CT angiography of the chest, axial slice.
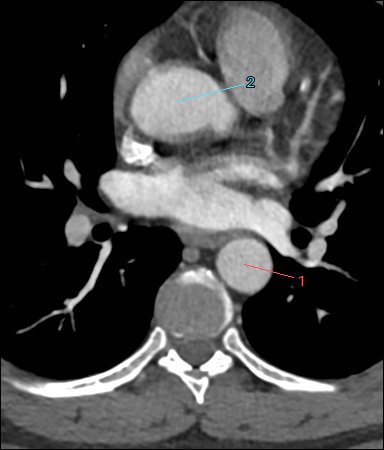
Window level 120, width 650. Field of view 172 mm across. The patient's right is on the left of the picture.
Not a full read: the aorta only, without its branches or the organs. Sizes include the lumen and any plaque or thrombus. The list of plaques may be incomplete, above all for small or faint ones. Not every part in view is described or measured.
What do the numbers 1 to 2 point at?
1. Lumen of the descending aorta.
2. Lumen of the proximal ascending aorta.
No dissection or stenosis here.